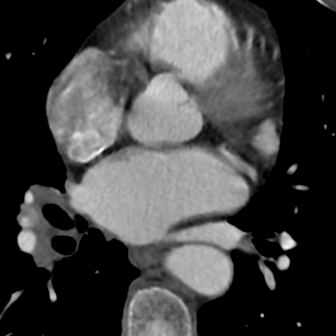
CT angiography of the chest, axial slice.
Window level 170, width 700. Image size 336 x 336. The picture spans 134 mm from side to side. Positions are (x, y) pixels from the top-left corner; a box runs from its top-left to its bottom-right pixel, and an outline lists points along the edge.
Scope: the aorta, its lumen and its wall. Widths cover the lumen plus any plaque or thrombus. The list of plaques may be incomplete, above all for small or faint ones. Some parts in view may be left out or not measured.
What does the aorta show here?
Proximal ascending aorta (130, 73)-(201, 141): single lumen, without aneurysm or stenosis, diameter about 28 mm. Patent lumen: near 270 HU.
Descending thoracic aorta (167, 246)-(230, 294): not aneurysmal, dissected or narrowed, about 18 mm wide, cut at a slant. Patent lumen: near 300 HU.